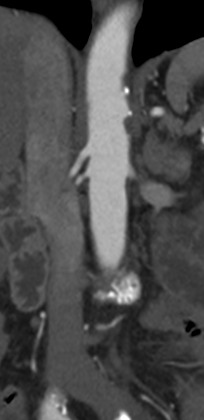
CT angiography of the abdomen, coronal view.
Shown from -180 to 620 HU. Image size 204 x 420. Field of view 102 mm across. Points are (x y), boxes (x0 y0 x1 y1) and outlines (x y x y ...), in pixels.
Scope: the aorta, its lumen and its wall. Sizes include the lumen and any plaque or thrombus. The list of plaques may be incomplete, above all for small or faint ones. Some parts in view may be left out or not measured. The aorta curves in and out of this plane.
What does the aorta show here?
Aorta from the descending thoracic part to the abdominal part (86 10 133 264): not aneurysmal, dissected or narrowed, cut off-center by this plane.